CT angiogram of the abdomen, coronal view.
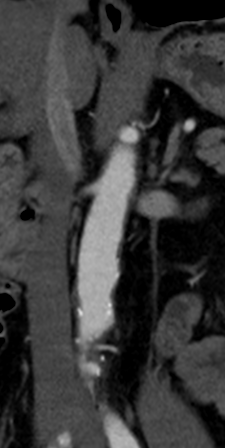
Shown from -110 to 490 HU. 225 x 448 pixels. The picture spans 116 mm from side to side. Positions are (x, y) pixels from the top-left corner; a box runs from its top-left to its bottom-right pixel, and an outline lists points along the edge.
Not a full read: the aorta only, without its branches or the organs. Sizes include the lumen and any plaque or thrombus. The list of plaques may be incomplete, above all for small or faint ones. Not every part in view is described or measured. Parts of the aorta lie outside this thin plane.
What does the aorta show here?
[{"segment": "abdominal aorta", "location": "outline (118, 145) (125, 145) (133, 153) (135, 174) (115, 250) (118, 276) (109, 294) (114, 316) (103, 339) (94, 345) (84, 345) (79, 341) (80, 320) (75, 312) (74, 280) (79, 279) (79, 256) (87, 220) (96, 199) (95, 184) (102, 179)", "finding": "no aneurysm, dissection or stenosis", "size": "greatest width here about 20 mm", "wall calcification": "(109, 305)"}]